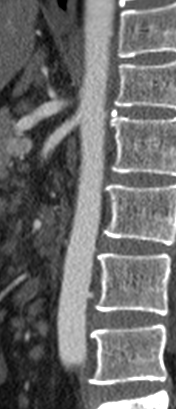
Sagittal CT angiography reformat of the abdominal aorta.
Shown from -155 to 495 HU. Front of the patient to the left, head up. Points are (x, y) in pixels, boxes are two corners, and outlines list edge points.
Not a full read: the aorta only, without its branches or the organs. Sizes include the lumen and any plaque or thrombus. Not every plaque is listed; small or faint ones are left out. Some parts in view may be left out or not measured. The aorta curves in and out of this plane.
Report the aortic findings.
Aorta from the descending thoracic part to the abdominal part outline (86, 0) (113, 0) (113, 11) (103, 108) (101, 208) (85, 306) (87, 344) (81, 363) (66, 365) (59, 354) (57, 316) (63, 266) (82, 172) (82, 135) (79, 125) (74, 125) (65, 135) (65, 122) (79, 108) (86, 73): no aneurysm, dissection or stenosis.